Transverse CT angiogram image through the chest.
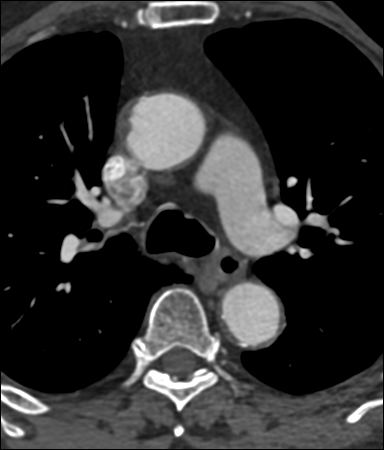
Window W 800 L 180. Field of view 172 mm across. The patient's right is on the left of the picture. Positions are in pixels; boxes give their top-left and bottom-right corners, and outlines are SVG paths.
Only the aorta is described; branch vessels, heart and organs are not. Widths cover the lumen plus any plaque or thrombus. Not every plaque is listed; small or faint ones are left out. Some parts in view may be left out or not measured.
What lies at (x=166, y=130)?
Lumen of the ascending aorta.
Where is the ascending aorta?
Outline M144 87H152L159 93H171L188 99L198 108L203 119V135L198 148L188 158L167 168L133 165L131 154L120 135L122 112Z.
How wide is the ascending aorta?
Measuring 38 by 36 mm.
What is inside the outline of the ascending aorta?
Lumen: near 350 HU. Non-calcified wall material: (x=125, y=127), on the right side.
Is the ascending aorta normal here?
Slightly wide (borderline), with no dissection or stenosis.
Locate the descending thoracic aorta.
Outline M240 284L265 287L284 312L281 332L272 341L257 348L240 347L232 342L219 324V303L231 288Z.
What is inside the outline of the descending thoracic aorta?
Lumen: about 340 HU. Non-calcified wall material: (x=224, y=327), on the right side, about 40 HU.
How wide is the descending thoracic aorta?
Diameter about 29 mm.
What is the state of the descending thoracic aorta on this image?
Not aneurysmal, dissected or narrowed.